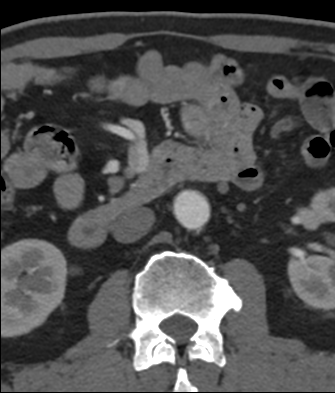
Axial CT angiography image of the abdomen.
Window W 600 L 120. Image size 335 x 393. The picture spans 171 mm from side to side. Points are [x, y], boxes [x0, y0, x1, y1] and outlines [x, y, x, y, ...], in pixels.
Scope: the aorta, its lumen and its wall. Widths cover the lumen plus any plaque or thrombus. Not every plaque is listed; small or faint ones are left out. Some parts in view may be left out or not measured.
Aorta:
Abdominal aorta [174, 191, 209, 228]: single lumen, without aneurysm or stenosis, 20 x 17 mm. Contrast-filled lumen: near 230 HU.
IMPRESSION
No aneurysm, dissection or stenosis here.